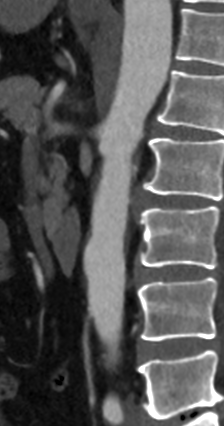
Sagittal CT angiography reformat of the abdominal aorta.
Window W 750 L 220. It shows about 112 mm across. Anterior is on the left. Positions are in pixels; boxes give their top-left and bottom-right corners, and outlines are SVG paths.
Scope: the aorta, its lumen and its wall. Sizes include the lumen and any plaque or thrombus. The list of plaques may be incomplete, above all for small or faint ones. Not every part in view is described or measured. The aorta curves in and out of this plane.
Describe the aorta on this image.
Aorta from the descending thoracic part to the abdominal part outline M125 0L168 1L170 47L165 78L132 147L139 160L125 204L123 229L130 234L120 323L117 338H105L87 311L85 250L93 236L91 183L106 162L98 131L111 113L123 64Z: no aneurysm, dissection or stenosis, greatest width here about 24 mm. Non-calcified wall material: outline M94 177L101 178L95 199L91 196L90 191Z; (x=126, y=233); outline M133 149L139 153L137 157L139 160L136 164L129 162Z.